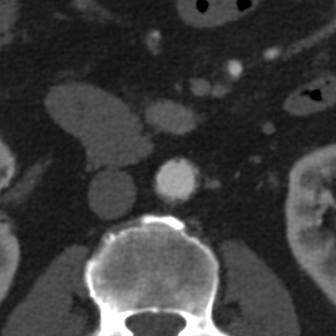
CT of the abdomen, axial slice.
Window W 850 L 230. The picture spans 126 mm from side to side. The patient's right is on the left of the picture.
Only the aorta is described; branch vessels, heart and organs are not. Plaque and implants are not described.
Aortic parts shown: abdominal aorta.
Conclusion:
Arterial phase. Attenuation in the aorta is near 340 HU. No aneurysm or dissection.